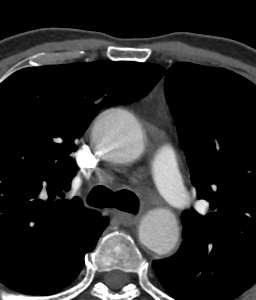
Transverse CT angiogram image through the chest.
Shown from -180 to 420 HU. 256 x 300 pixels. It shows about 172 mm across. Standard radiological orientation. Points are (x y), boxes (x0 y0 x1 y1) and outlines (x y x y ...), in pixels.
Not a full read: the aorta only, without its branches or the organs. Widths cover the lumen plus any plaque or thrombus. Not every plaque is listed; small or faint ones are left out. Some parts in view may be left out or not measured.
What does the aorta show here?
Ascending aorta: outline (112 109 119 109 131 114 140 126 143 148 142 151 131 160 116 162 101 158 96 154 93 141 95 123 106 111)
- finding: borderline in width, below aneurysm size; no dissection or stenosis
- size: diameter about 35 mm
Descending thoracic aorta: outline (154 208 166 208 173 211 178 216 180 224 180 242 173 251 166 254 154 254 147 251 140 244 137 237 137 225 140 218 147 211)
- finding: mild dilatation
- size: measuring 32 by 30 mm
- lumen: (158 231)
- non-calcified plaque or thrombus: outline (175 213 178 216 180 225 180 242 179 245 171 251 178 237 178 228 174 217), on the left side, about 60 HU